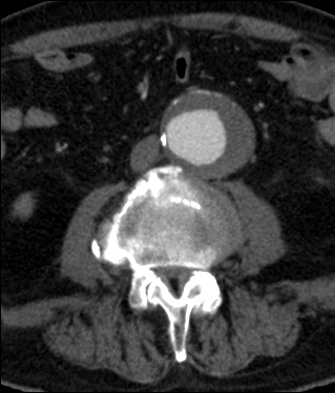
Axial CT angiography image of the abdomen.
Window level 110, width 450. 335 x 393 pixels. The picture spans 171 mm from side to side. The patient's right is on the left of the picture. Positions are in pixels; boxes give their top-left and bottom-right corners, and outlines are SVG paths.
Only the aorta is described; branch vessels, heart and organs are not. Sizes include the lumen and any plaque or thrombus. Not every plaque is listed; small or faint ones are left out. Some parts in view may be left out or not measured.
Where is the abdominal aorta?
x1=160 y1=89 x2=252 y2=182.
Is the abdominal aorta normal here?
Aneurysmal.
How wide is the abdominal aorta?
48 x 47 mm.
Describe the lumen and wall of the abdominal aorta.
Patent lumen: (x=197, y=137). Non-calcified plaque or thrombus: (x=236, y=131), around most of the circumference. Calcified plaque: (x=163, y=139), on the right side.